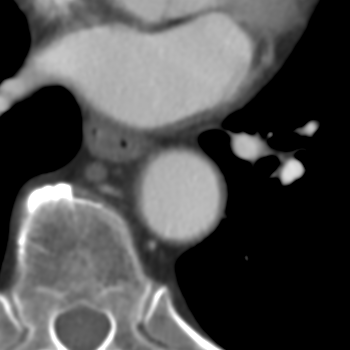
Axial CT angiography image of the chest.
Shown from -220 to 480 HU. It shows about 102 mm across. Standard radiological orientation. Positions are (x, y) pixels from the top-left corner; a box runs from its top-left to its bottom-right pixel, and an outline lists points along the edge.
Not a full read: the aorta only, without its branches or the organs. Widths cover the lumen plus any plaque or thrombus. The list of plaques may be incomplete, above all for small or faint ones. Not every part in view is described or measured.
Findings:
Descending thoracic aorta (144, 153)-(216, 237): no aneurysm, dissection or stenosis, measuring 26 by 21 mm.
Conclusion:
No aneurysm, dissection or stenosis here.